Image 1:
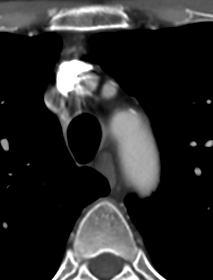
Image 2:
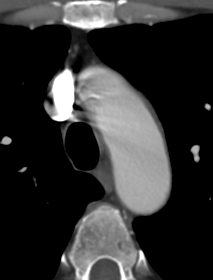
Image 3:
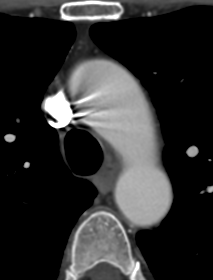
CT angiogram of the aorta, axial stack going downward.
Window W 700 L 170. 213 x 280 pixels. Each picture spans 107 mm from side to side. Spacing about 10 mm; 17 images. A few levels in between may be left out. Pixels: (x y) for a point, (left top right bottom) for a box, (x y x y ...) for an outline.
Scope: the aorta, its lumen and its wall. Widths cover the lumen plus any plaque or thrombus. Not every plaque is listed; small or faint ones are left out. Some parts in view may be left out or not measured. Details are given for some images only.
Image 1. Aortic arch (112 116 156 188): no aneurysm, dissection or stenosis, cut off-center by this plane.
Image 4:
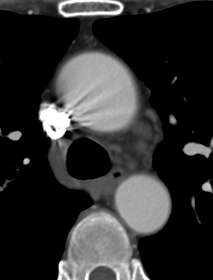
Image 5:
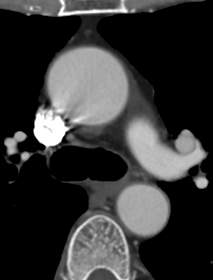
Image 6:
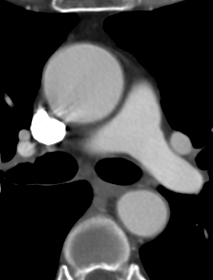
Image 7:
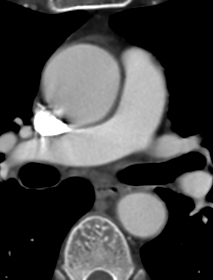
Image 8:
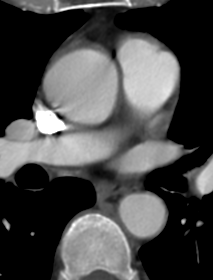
Image 6. Ascending aorta (45 45 122 120): borderline in width, below aneurysm size; no dissection or stenosis, about 39 mm across. Descending thoracic aorta (117 191 166 235): not aneurysmal, dissected or narrowed, about 24 mm across.
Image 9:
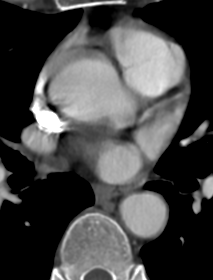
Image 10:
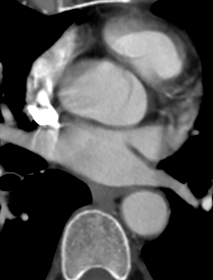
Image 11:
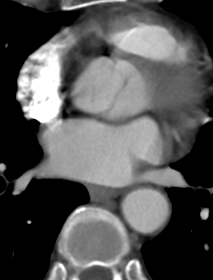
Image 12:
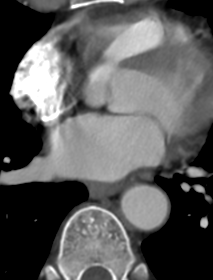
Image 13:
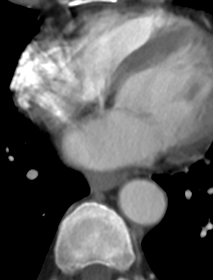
Image 9. Descending thoracic aorta (121 193 164 235): not aneurysmal, dissected or narrowed, about 22 mm across.
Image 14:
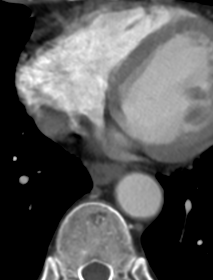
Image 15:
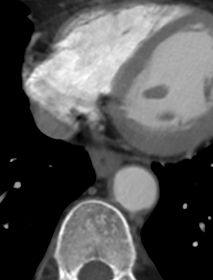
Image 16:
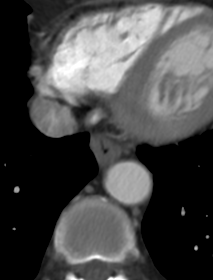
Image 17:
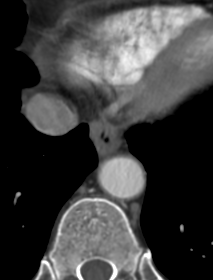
Image 17. Aorta (100 157 142 196): single lumen, without aneurysm or stenosis, about 21 mm across.
IMPRESSION
Borderline calibre of the ascending aorta, seen from images 4 to 8. No dissection or stenosis on these images. Atherosclerosis, with non-calcified plaque or thrombus.